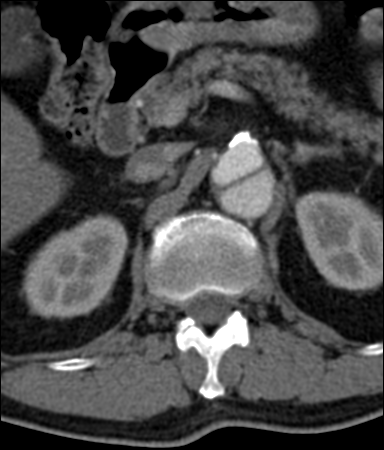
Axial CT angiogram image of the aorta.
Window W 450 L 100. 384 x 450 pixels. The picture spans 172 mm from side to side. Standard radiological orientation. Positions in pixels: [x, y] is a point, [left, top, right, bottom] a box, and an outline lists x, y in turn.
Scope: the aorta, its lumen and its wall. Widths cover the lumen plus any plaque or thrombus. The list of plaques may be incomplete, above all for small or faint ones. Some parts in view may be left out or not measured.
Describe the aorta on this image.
Aorta [213, 131, 272, 215]: dissection, with two lumens, measuring 37 by 26 mm. True lumen: outline [237, 149, 258, 153, 261, 165, 233, 179, 216, 182, 213, 170, 218, 166, 221, 157, 228, 150, 233, 150, 234, 153], along the right anterior wall. False lumen: [255, 194], on the posterior side, about 170 HU. Non-calcified wall material: outline [263, 161, 267, 162, 270, 171, 264, 170, 241, 184, 228, 188, 224, 194, 216, 195, 213, 183, 225, 185, 261, 167]. Wall calcification: [234, 141], along the anterior wall; [253, 141], on the anterior side.